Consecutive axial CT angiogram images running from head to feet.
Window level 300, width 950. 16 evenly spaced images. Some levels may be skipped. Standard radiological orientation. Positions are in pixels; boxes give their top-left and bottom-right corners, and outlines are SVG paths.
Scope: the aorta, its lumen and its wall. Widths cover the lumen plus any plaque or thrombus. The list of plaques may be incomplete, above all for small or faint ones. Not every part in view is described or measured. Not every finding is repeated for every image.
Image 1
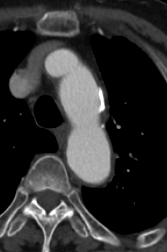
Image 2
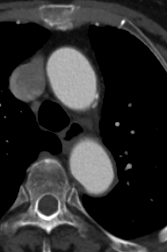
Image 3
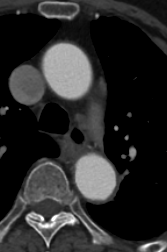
Image 3. Ascending aorta x1=43 y1=44 x2=90 y2=98: not aneurysmal, dissected or narrowed. Descending thoracic aorta x1=72 y1=153 x2=117 y2=201: no dissection or stenosis seen. Patent lumen: (x=94, y=175).
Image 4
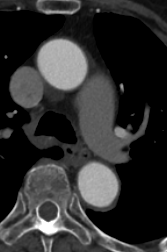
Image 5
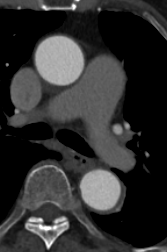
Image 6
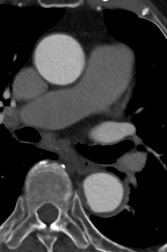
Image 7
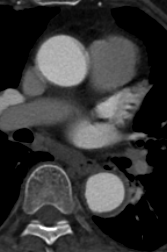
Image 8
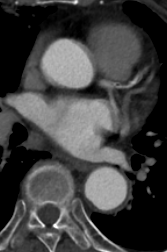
Image 8. Descending thoracic aorta x1=85 y1=167 x2=129 y2=212: not aneurysmal, dissected or narrowed. Non-calcified wall material: (x=122, y=204), along the left posterior wall.
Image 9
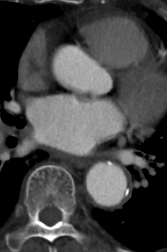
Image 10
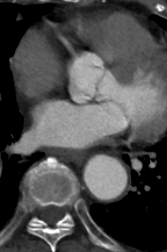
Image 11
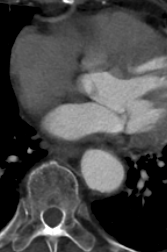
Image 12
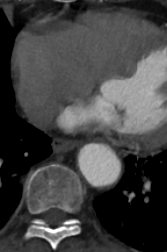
Image 12. Descending thoracic aorta x1=77 y1=142 x2=121 y2=188: no aneurysm, dissection or stenosis. Patent lumen: (x=98, y=165).
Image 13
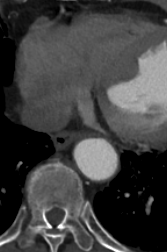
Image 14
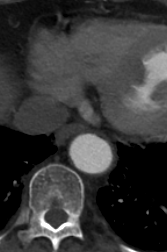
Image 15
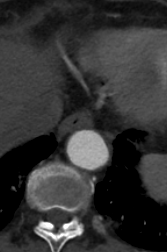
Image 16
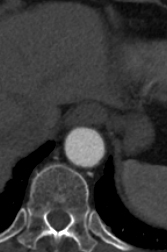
Image 15. Aorta x1=66 y1=128 x2=110 y2=170: no dissection or stenosis seen. Patent lumen: (x=85, y=147). Non-calcified wall material: (x=104, y=137), on the left anterior side.
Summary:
No dissection or stenosis on these images. Atherosclerosis, with calcified and non-calcified wall material.